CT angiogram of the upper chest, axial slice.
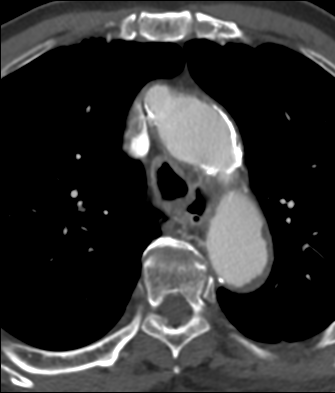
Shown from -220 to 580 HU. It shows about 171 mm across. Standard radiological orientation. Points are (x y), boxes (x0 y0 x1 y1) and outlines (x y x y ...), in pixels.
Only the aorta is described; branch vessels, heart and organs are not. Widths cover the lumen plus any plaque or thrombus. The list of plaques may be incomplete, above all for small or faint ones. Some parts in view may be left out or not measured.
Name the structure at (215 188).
Non-calcified wall material in the aortic arch.
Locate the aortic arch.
Outline (156 85 165 85 175 92 198 94 224 111 239 130 247 188 268 226 271 254 264 276 250 289 233 290 217 280 203 245 208 220 214 215 216 203 194 170 166 152 143 121 144 94).
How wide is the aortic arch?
Cut lengthwise, about 34 mm wide.
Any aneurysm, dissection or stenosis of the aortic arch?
Single lumen, without dissection or stenosis; this cut does not show the true width.
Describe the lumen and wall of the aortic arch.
Contrast-filled lumen: outline (156 85 219 107 230 133 232 155 224 174 228 178 234 171 237 174 227 187 215 176 220 168 199 164 196 170 170 155 156 129 161 122 144 101 144 94); outline (227 189 240 190 254 204 262 220 260 231 266 244 267 256 262 272 241 286 230 285 222 277 217 276 208 258 208 251 203 245 207 237 209 220 215 214 215 208). Non-calcified wall material: (215 188); (242 179); (253 283). Wall calcification: (151 115); (210 171); (215 107); (221 280); (239 155).